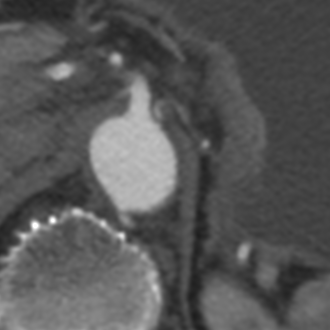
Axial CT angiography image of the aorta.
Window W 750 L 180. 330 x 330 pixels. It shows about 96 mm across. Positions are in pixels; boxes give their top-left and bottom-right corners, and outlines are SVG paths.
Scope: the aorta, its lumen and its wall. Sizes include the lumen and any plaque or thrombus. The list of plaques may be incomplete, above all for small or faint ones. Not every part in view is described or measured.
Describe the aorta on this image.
Aorta: x1=88 y1=101 x2=176 y2=213
- finding: no dissection or stenosis seen; the true width is hard to judge on this cut
- size: about 26 mm wide, cut at a slant
- patent lumen: near 340 HU